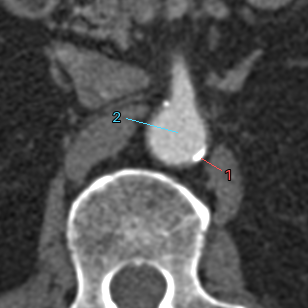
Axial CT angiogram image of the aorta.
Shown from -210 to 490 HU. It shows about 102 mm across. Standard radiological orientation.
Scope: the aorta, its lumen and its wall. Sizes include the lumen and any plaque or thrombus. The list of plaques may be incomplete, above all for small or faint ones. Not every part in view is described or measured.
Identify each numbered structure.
1. Wall calcification in the aorta.
2. Patent lumen of the aorta.
No aneurysm, dissection or stenosis here. Atherosclerosis, with aortic wall calcification.